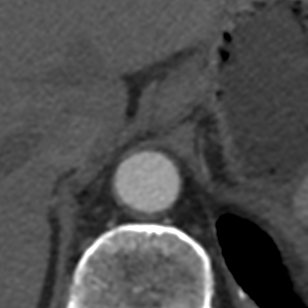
Transverse CT angiogram image through the aorta.
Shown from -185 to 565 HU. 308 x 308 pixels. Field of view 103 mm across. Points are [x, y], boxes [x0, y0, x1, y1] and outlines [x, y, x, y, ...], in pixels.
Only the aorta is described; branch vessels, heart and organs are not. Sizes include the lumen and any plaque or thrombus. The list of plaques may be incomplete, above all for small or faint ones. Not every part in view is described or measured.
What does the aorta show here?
Aorta: [117, 153, 177, 211]
- finding: single lumen, without aneurysm or stenosis
- size: measuring 21 by 20 mm
- lumen: about 280 HU